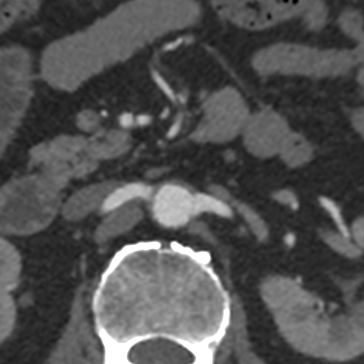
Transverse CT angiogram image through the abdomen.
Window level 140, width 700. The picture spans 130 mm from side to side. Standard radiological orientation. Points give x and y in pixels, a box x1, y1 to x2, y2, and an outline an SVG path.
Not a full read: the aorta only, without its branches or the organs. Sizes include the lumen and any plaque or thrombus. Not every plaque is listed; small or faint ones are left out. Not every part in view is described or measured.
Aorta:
Abdominal aorta x1=156 y1=185 x2=194 y2=224: not aneurysmal, dissected or narrowed, measuring 14 by 14 mm.
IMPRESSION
No aneurysm, dissection or stenosis here.